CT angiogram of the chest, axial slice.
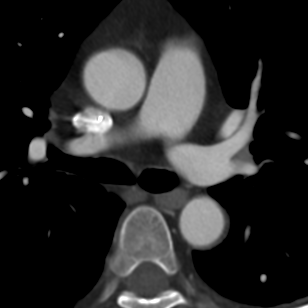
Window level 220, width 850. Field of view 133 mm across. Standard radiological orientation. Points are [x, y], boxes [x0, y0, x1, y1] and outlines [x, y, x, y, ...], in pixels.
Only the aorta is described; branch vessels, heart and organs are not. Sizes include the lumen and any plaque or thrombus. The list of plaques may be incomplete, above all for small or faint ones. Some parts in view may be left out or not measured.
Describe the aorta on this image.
Ascending aorta: outline [108, 49, 124, 49, 133, 53, 141, 61, 146, 74, 144, 93, 136, 104, 125, 110, 105, 109, 98, 105, 84, 88, 83, 71, 89, 58, 94, 53]
- finding: no aneurysm, dissection or stenosis
- size: 28 x 27 mm
Descending aorta: outline [197, 197, 211, 198, 228, 219, 224, 236, 208, 249, 199, 249, 190, 244, 179, 228, 179, 216, 184, 205]
- finding: not aneurysmal, dissected or narrowed
- size: measuring 23 by 21 mm